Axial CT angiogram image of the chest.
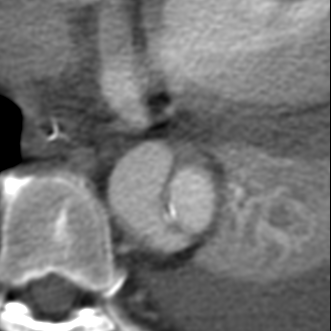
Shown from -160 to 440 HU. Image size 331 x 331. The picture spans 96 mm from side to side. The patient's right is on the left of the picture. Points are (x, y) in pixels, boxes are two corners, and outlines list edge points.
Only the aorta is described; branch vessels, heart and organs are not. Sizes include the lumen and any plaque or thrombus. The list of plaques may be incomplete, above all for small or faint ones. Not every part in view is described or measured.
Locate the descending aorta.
(108, 143)-(215, 250).
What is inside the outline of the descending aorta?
True lumen: outline (184, 166) (208, 173) (215, 196) (211, 219) (204, 228) (181, 239) (178, 234) (184, 230) (177, 217) (182, 212) (170, 204) (169, 191) (182, 180) (176, 175), on the left side. False lumen: (137, 185), on the right side, about 210 HU. Non-calcified wall material: outline (113, 214) (118, 214) (139, 237) (148, 235) (151, 247) (130, 241) (117, 228), on the right posterior side; outline (166, 143) (194, 152) (204, 167) (184, 165) (176, 174) (170, 174) (173, 153) (165, 147), on the left anterior side.
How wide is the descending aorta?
About 32 mm across.
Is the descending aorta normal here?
Dissection.